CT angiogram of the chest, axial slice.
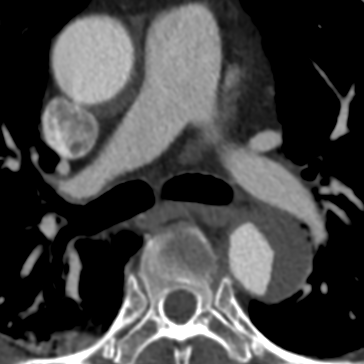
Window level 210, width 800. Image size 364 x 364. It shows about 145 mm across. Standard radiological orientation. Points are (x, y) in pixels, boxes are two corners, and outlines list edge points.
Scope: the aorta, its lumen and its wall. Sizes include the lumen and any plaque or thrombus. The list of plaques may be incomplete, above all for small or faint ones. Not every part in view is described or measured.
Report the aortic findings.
Ascending aorta outline (91, 17) (108, 17) (117, 22) (132, 46) (130, 71) (137, 83) (137, 92) (125, 107) (113, 112) (98, 112) (83, 103) (74, 103) (59, 85) (54, 71) (54, 48) (61, 34) (76, 21): no dissection or stenosis seen; the true width is hard to judge on this cut, short axis about 32 mm (oblique cut). Contrast-filled lumen: about 370 HU. Non-calcified plaque or thrombus: outline (130, 75) (135, 78) (137, 92) (125, 107) (113, 112) (98, 112) (89, 107) (90, 104) (110, 99), on the left posterior side, near 30 HU.
Descending thoracic aorta outline (256, 212) (276, 212) (290, 217) (305, 232) (310, 246) (310, 266) (305, 280) (290, 295) (276, 300) (256, 300) (242, 295) (232, 286) (222, 266) (222, 246) (227, 232) (242, 217): non-enhancing wall thickening beside a narrowed lumen, 36 x 36 mm. Contrast-filled lumen: (250, 257), on the right side, taking 35% of the vessel's area. Wall thickening: (290, 253), around most of the circumference.